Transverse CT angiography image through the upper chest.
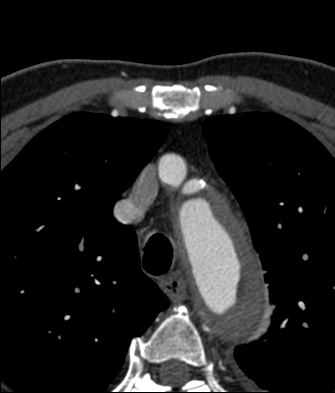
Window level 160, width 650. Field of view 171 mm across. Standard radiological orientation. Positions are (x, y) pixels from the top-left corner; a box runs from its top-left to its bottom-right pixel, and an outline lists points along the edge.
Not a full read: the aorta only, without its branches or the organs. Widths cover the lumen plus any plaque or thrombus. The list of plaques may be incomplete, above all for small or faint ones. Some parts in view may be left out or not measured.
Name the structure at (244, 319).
False lumen of the aortic arch.
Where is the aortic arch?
Outline (166, 155) (180, 157) (189, 178) (203, 178) (228, 200) (240, 216) (260, 273) (266, 308) (265, 324) (261, 332) (251, 338) (226, 340) (209, 328) (200, 317) (177, 244) (176, 207) (181, 192) (177, 186) (168, 184) (159, 175) (160, 160).
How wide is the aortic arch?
Cut lengthwise, about 36 mm wide.
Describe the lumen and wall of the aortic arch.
True lumen: outline (193, 199) (203, 199) (209, 204) (211, 215) (227, 233) (239, 262) (235, 301) (219, 313) (208, 307) (199, 291) (183, 238) (179, 212) (188, 200). False lumen: (244, 319), near 50 HU. Calcified plaque: (201, 180).
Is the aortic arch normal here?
Dissection.